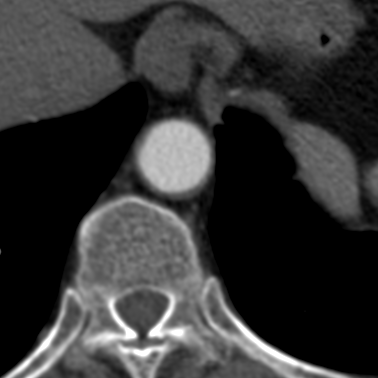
Transverse CT angiogram image through the chest.
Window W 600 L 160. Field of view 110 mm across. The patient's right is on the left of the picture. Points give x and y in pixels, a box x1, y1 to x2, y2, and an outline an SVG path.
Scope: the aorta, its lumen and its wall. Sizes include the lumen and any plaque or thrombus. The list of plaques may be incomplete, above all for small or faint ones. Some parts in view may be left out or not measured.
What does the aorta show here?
Descending aorta x1=129 y1=115 x2=213 y2=199: not aneurysmal, dissected or narrowed, 25 x 25 mm. Contrast-filled lumen: (x=175, y=157), near 300 HU. Non-calcified plaque or thrombus: outline M161 115H181L182 119L161 123L151 131L139 152V166L144 175L162 191L184 193L187 188H193L192 194L185 192L180 199H162L150 194L138 184L129 166V147L134 135L143 124Z, along the right wall, about 30 HU.